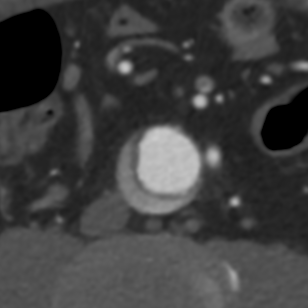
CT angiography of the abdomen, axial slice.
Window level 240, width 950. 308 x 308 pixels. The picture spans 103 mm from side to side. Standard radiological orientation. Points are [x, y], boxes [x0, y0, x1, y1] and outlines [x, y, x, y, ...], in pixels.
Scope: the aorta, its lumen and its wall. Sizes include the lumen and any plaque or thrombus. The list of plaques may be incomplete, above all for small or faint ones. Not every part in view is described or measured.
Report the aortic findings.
Abdominal aorta [120, 127, 201, 212]: dissection, measuring 30 by 26 mm. True lumen: [170, 163], on the left anterior side. False lumen: outline [122, 160, 127, 161, 129, 186, 126, 190, 120, 187], on the right side; outline [127, 192, 149, 203, 154, 211, 143, 212, 133, 206, 126, 197], on the right posterior side.